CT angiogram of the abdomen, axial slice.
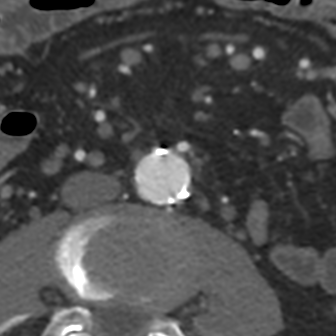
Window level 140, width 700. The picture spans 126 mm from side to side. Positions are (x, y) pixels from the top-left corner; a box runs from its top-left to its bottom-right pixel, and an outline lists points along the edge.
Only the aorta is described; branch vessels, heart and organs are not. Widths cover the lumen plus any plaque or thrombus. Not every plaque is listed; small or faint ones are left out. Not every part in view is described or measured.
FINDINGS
Abdominal aorta outline (155, 148) (169, 148) (189, 166) (191, 195) (181, 203) (158, 206) (144, 199) (136, 189) (136, 165): not aneurysmal, dissected or narrowed, diameter about 22 mm. Patent lumen: near 300 HU. Calcified plaque: (161, 151), along the anterior wall; (183, 194), on the left posterior side.
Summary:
No aneurysm, dissection or stenosis here. Atherosclerosis, with calcified plaque.